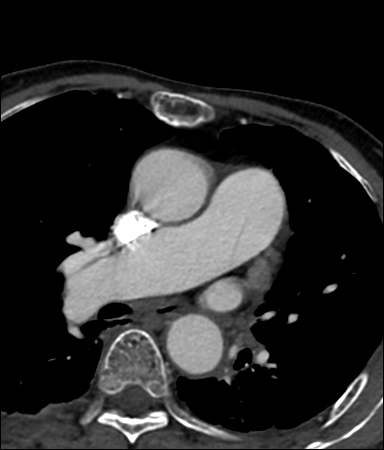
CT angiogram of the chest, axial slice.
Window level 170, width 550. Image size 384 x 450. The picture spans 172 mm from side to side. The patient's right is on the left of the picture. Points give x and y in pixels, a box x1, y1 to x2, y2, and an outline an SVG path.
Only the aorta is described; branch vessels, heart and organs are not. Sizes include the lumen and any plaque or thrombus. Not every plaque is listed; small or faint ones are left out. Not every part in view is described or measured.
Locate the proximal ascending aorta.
x1=131 y1=149 x2=210 y2=222.
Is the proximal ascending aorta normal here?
No aneurysm, dissection or stenosis.
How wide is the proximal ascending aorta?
About 34 mm across.
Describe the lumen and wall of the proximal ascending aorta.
Contrast-filled lumen: about 260 HU.
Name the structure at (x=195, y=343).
Contrast-filled lumen of the descending thoracic aorta.
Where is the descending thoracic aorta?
x1=165 y1=315 x2=222 y2=372.
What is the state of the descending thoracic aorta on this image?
Single lumen, without aneurysm or stenosis.
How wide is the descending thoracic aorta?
27 x 26 mm.
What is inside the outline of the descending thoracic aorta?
Contrast-filled lumen: near 260 HU.